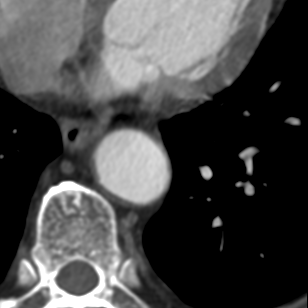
Axial CT angiogram image of the chest.
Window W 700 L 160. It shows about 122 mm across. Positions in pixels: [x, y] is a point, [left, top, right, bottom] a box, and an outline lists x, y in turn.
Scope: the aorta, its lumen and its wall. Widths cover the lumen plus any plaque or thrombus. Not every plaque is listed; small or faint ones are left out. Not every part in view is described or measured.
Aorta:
Descending aorta [96, 130, 168, 202]: single lumen, without aneurysm or stenosis, short axis about 27 mm (oblique cut).
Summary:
No aneurysm, dissection or stenosis here.